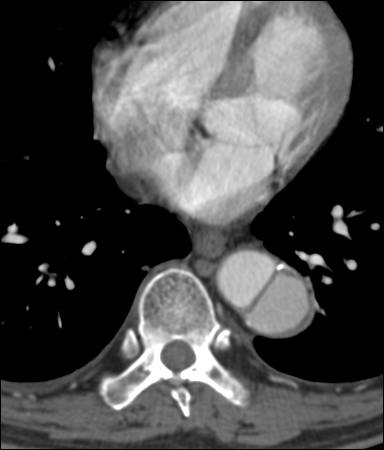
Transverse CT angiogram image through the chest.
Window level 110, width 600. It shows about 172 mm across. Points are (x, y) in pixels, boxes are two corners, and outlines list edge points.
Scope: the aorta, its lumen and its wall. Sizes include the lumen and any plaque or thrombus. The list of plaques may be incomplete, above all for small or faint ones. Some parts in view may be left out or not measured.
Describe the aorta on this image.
Descending thoracic aorta: (216, 251)-(308, 333)
- finding: dissection
- size: short axis about 31 mm (oblique cut)
- true lumen: outline (238, 251) (261, 252) (276, 261) (275, 264) (269, 264) (269, 275) (261, 289) (242, 308) (236, 308) (222, 294) (216, 279) (222, 261), along the right anterior wall
- false lumen: outline (283, 274) (297, 276) (303, 282) (308, 299) (308, 311) (293, 329) (281, 333) (258, 332) (255, 324) (249, 317) (245, 317) (244, 313) (255, 308) (269, 285), along the left posterior wall, near 180 HU
- wall calcification: (280, 266), along the left anterior wall